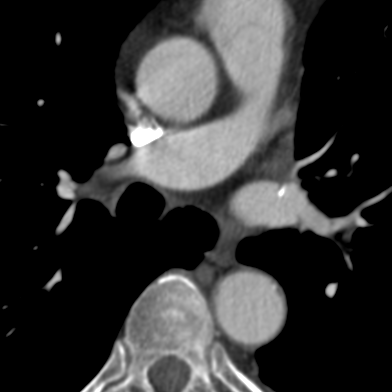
Transverse CT angiogram image through the chest.
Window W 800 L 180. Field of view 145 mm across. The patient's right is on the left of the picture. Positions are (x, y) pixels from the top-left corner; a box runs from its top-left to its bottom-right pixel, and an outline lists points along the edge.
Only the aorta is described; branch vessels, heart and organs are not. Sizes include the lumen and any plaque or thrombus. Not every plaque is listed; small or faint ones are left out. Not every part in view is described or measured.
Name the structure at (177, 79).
Lumen of the proximal ascending aorta.
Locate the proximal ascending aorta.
(138, 39)-(214, 121).
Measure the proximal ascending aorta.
About 30 mm across.
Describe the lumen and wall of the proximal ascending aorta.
Lumen: near 320 HU.
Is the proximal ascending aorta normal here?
Single lumen, without aneurysm or stenosis.
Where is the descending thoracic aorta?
(210, 267)-(285, 344).
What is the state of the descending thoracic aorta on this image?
Not aneurysmal, dissected or narrowed.
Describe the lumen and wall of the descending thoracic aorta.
Lumen: near 300 HU. Non-calcified plaque or thrombus: (215, 289), on the right side.
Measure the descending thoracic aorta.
Measuring 30 by 26 mm.